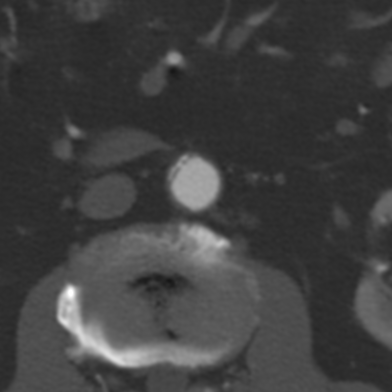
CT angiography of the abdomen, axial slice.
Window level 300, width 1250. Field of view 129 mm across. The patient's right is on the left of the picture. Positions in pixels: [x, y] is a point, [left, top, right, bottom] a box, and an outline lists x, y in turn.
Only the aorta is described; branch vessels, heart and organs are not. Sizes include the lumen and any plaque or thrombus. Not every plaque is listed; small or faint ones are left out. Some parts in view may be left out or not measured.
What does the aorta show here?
[{"segment": "abdominal aorta", "location": "outline [184, 155, 198, 155, 219, 174, 217, 197, 201, 211, 184, 209, 169, 188, 169, 172]", "finding": "single lumen, without aneurysm or stenosis", "size": "about 18 mm across", "patent lumen": "[199, 187], near 470 HU"}]